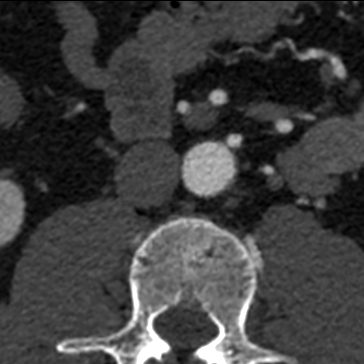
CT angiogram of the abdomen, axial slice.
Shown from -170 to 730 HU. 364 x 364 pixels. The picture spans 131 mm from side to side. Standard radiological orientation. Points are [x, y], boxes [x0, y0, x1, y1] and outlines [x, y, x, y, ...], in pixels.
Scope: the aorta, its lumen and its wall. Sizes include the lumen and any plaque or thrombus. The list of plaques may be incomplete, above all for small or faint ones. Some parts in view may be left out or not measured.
FINDINGS
Abdominal aorta outline [203, 143, 224, 145, 233, 160, 233, 175, 212, 194, 197, 194, 184, 181, 184, 160, 197, 145]: no aneurysm, dissection or stenosis, 20 x 18 mm.
IMPRESSION
No aneurysm, dissection or stenosis here.